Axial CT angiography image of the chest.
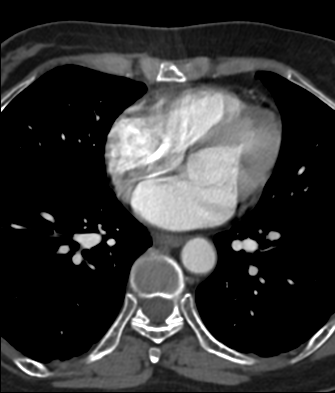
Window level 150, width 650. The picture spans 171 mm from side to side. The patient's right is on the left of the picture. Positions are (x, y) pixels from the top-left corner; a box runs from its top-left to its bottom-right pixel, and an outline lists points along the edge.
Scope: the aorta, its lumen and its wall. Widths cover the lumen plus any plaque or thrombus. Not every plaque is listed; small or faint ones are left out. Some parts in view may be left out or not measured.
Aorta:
Descending aorta (182, 237)-(214, 273): not aneurysmal, dissected or narrowed, diameter about 18 mm. Patent lumen: near 290 HU.
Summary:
No aneurysm, dissection or stenosis here.